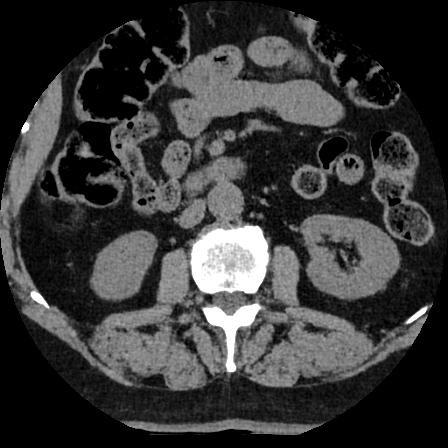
Transverse CT image through the abdomen.
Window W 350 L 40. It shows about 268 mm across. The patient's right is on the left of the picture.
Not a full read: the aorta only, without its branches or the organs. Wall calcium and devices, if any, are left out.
Aortic parts shown: abdominal aorta.
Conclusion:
No intravenous contrast. Attenuation in the aorta is near 50 HU. No significant aortic disease.